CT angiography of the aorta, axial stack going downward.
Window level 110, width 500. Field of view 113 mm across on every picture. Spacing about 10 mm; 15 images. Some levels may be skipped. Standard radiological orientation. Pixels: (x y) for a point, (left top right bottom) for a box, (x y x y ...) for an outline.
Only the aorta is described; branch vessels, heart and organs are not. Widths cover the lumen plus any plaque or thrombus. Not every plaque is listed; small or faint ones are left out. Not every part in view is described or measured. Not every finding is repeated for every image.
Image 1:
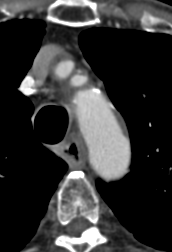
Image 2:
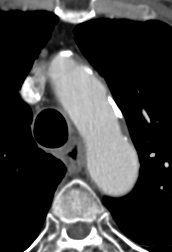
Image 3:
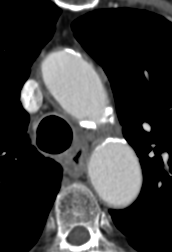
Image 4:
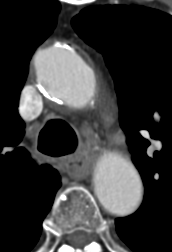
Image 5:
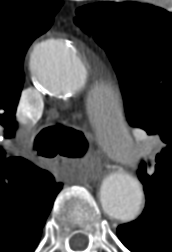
Image 5. Ascending aorta (30 39 85 97): borderline in width, below aneurysm size; no dissection or stenosis, about 38 mm across. Wall calcification: (45 91), on the right posterior side; (68 43), along the left anterior wall; (68 94), on the posterior side. Descending aorta (100 171 144 219): mildly dilated, diameter about 31 mm.
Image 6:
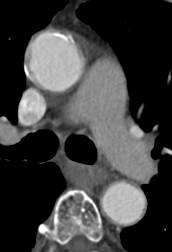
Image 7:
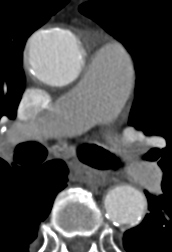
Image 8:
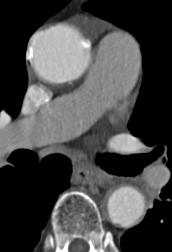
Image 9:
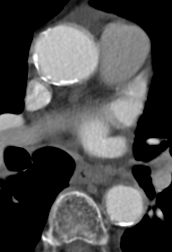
Image 6. Ascending aorta (24 31 82 90): slightly wide (borderline), with no dissection or stenosis, diameter about 39 mm. Wall calcification: (26 71), along the right posterior wall; (59 35), along the anterior wall. Descending aorta (102 179 144 223): single lumen, without aneurysm or stenosis, diameter about 29 mm.
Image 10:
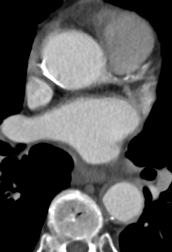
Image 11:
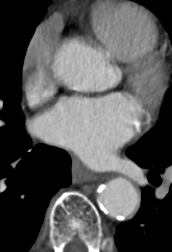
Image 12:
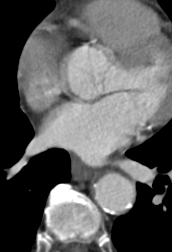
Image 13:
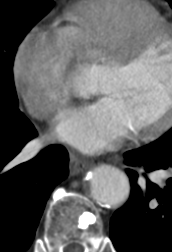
Image 10. Proximal ascending aorta (41 31 108 89): borderline calibre; not dissected or narrowed, about 38 mm wide, cut at a slant. Wall calcification: (52 78), on the right posterior side. Descending aorta (101 179 143 222): not aneurysmal, dissected or narrowed, about 28 mm across. Patent lumen: (123 201). Non-calcified wall material: (111 184), along the right anterior wall.
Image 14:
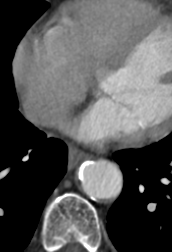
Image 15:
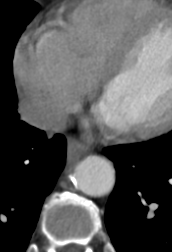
Image 15. Descending aorta (71 156 113 195): not aneurysmal, dissected or narrowed, 29 x 26 mm. Wall calcification: (73 180), on the right side.
Impression:
Mild dilatation of the ascending aorta and descending aorta, seen from images 3 to 9. No dissection or stenosis on these images. Atherosclerosis, with calcified and non-calcified wall material.